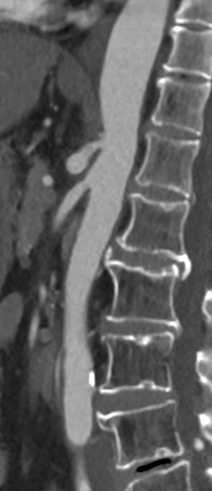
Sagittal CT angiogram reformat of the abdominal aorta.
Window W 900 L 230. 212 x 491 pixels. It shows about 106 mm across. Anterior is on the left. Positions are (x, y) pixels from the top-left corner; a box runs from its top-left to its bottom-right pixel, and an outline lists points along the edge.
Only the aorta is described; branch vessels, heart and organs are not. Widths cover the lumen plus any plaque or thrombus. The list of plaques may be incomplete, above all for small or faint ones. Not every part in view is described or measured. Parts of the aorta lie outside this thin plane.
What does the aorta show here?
Aorta from the descending thoracic part to the abdominal part outline (127, 0) (174, 1) (166, 11) (146, 80) (136, 150) (121, 208) (86, 296) (85, 342) (94, 372) (91, 429) (86, 442) (74, 447) (67, 437) (63, 403) (64, 284) (90, 200) (88, 172) (100, 154) (96, 135) (104, 131) (99, 93) (104, 57): no aneurysm, dissection or stenosis, greatest width here about 24 mm. Calcified plaque: (91, 379).